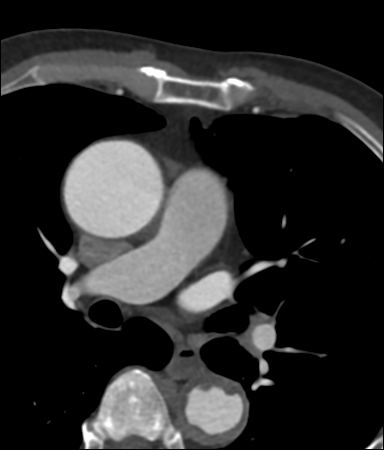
Transverse CT angiography image through the chest.
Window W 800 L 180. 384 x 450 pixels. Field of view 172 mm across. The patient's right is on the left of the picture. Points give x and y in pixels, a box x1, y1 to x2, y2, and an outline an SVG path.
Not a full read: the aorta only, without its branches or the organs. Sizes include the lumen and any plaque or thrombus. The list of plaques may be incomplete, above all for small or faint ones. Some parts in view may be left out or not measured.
FINDINGS
Ascending aorta x1=65 y1=141 x2=162 y2=237: mildly dilated, about 44 mm across.
Descending thoracic aorta x1=182 y1=374 x2=242 y2=441: no aneurysm, dissection or stenosis, about 29 mm across. Contrast-filled lumen: (x=214, y=411). Non-calcified wall material: outline M182 416H185L191 425H196L210 435L220 434L231 428H234V431L224 440L204 441L185 425Z, along the posterior wall; outline M199 374L221 375L237 388V393L228 395L216 386L208 390H202L197 386L188 393L186 404L182 405V393L186 384Z, on the anterior side.
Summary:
Mild dilatation of the ascending aorta. Atherosclerosis, with non-calcified plaque or thrombus.